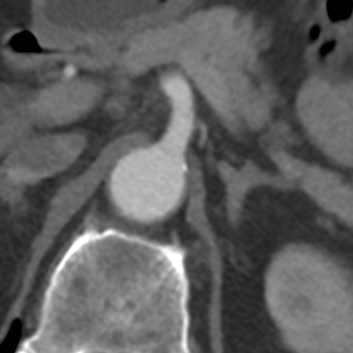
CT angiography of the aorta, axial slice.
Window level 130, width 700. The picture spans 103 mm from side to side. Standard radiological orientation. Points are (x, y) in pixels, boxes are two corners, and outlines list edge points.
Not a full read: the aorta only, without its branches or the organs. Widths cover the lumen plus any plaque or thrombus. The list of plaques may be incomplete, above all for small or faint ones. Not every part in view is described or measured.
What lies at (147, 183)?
Lumen of the aorta.
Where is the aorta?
(110, 145)-(187, 220).
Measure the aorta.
25 x 21 mm.
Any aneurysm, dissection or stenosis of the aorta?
No aneurysm, dissection or stenosis.
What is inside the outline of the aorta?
Lumen: about 270 HU.